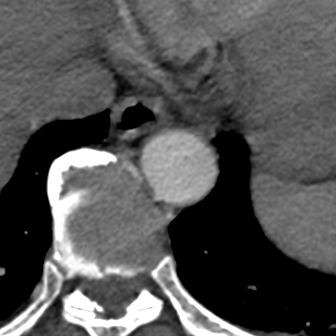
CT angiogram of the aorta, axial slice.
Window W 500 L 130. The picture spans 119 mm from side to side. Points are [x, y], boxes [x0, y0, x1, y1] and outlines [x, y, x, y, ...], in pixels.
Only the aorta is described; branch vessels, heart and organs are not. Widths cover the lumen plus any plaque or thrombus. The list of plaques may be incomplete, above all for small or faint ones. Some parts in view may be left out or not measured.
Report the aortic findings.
Aorta [141, 131, 214, 203]: no aneurysm, dissection or stenosis, diameter about 26 mm. Contrast-filled lumen: about 210 HU.